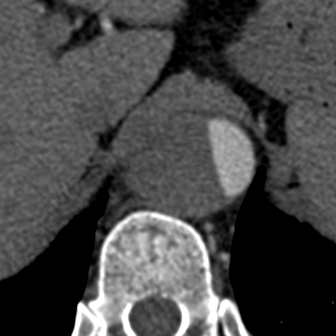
CT angiography of the abdomen, axial slice.
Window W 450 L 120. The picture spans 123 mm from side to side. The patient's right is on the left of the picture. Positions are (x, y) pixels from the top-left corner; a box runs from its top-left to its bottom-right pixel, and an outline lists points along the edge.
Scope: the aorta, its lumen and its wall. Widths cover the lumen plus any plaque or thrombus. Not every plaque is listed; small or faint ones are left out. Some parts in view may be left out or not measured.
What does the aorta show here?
Abdominal aorta outline (171, 110) (194, 110) (214, 119) (225, 119) (238, 126) (251, 143) (251, 180) (236, 195) (193, 217) (172, 217) (153, 209) (136, 192) (129, 174) (129, 152) (136, 134) (153, 117): dissection, 46 x 39 mm. True lumen: outline (210, 119) (231, 122) (251, 143) (251, 179) (231, 197) (224, 194) (213, 163) (208, 138), on the left side. Non-calcified plaque or thrombus: outline (171, 110) (194, 110) (209, 117) (207, 138) (210, 156) (224, 197) (212, 209) (193, 217) (172, 217) (153, 209) (136, 192) (129, 174) (129, 152) (136, 134) (153, 117), along the right wall, about 40 HU.